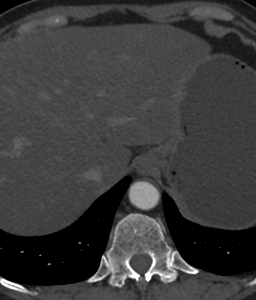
Axial CT angiogram image of the aorta.
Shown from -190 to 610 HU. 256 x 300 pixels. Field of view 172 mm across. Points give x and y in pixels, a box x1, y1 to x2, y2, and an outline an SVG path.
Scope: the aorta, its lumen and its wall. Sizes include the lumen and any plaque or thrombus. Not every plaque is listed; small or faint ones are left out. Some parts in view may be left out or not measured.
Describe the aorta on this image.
[{"segment": "aorta", "location": "x1=131 y1=179 x2=158 y2=207", "finding": "no aneurysm, dissection or stenosis", "size": "about 19 mm across"}]